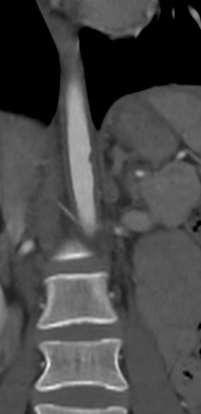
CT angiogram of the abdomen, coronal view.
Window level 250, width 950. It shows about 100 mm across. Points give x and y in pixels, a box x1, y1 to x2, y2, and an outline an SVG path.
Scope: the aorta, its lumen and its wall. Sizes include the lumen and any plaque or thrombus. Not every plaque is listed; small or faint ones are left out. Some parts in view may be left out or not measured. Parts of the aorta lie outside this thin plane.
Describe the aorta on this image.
Aorta from the diaphragm to the abdominal part x1=68 y1=86 x2=93 y2=230: single lumen, without aneurysm or stenosis, greatest width here about 10 mm.